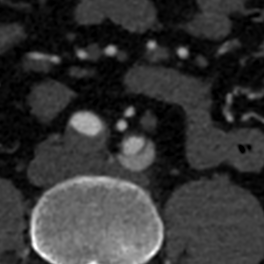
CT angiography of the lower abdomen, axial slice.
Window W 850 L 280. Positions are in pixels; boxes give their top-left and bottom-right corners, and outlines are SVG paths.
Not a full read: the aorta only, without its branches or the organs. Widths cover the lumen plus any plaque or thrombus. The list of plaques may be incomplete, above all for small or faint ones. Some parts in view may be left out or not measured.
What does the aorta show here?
Right iliac artery: x1=66 y1=112 x2=102 y2=148
- finding: dissected segment
- true lumen: outline M78 112H88L98 117L102 128L97 134L79 132L71 124V117Z, along the anterior wall, about 420 HU
- non-calcified plaque or thrombus: outline M69 126L92 137L101 133L100 145L86 148L69 143L66 137Z, on the posterior side, about 60 HU
Left iliac artery: x1=122 y1=137 x2=151 y2=168
- finding: dissection
- true lumen: (x=132, y=145), along the right anterior wall
- false lumen: (x=137, y=162), along the posterior wall, about 240 HU